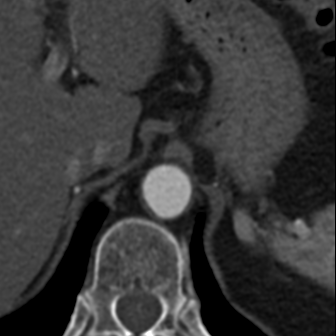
Transverse CT angiogram image through the aorta.
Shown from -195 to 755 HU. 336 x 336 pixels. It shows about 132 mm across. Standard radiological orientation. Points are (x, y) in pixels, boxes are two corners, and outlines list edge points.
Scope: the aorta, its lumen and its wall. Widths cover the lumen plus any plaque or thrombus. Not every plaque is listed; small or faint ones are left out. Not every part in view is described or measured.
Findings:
Aorta outline (164, 161) (181, 164) (192, 175) (195, 185) (192, 202) (171, 218) (152, 214) (142, 204) (138, 193) (142, 176) (154, 164): single lumen, without aneurysm or stenosis, about 22 mm across. Lumen: outline (162, 164) (181, 169) (190, 183) (187, 203) (171, 218) (157, 216) (143, 197) (143, 180) (149, 171).
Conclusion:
No aneurysm, dissection or stenosis here.